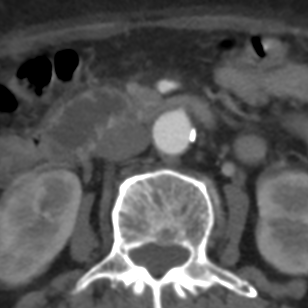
Transverse CT angiogram image through the abdomen.
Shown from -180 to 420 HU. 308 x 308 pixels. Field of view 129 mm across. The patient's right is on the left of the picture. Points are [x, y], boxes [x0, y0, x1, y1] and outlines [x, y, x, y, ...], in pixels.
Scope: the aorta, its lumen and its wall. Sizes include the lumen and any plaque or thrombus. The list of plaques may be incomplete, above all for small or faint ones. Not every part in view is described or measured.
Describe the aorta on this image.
Abdominal aorta outline [174, 111, 181, 111, 185, 115, 193, 136, 180, 151, 168, 153, 157, 145, 154, 127, 160, 117]: not aneurysmal, dissected or narrowed, measuring 18 by 16 mm. Lumen: near 270 HU. Wall calcification: [192, 136], along the left wall.